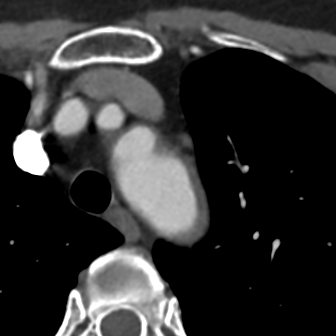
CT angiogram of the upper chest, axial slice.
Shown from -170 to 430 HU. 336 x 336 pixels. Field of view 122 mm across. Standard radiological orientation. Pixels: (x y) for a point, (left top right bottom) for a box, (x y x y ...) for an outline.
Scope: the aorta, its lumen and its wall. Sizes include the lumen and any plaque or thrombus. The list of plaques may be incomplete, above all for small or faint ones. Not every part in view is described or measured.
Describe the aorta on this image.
Aortic arch outline (135 128 146 128 151 133 151 152 158 159 173 159 184 168 193 194 193 218 185 228 177 231 158 228 124 194 119 180 121 161 115 155 115 146): single lumen, without aneurysm or stenosis, cut lengthwise, about 21 mm wide. Lumen: near 270 HU.